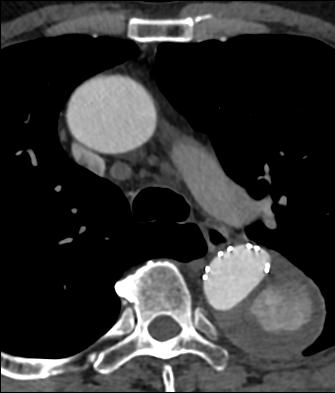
Axial CT angiogram image of the chest.
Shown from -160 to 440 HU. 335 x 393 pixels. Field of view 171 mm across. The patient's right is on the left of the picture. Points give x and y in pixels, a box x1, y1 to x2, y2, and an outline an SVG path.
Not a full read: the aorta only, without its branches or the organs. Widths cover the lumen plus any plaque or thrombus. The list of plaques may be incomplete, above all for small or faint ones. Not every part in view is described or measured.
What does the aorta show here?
Ascending aorta: x1=67 y1=76 x2=155 y2=152
- finding: mild dilatation
- size: about 43 mm across
Descending aorta: x1=204 y1=245 x2=325 y2=357
- finding: dissected and aneurysmal
- size: 66 x 51 mm
- true lumen: (x=233, y=277), on the right anterior side, near 300 HU
- false lumen: outline M265 291L282 297L274 307L276 314L286 308L278 322H290L298 317L294 308L297 303L303 321L294 329L286 324L268 329L269 324H263L262 320H268L270 316L256 313L257 310L266 312L269 309L263 294Z, on the left posterior side, about 170 HU
- non-calcified plaque or thrombus: outline M267 250L281 255L311 282L320 292L325 307L323 330L302 350L287 357H252L233 345L220 329L212 312L213 308L217 310L231 309L258 285L263 275L270 270V256L266 252Z, along the left posterior wall
Bright stent struts ring the lumen.
The ascending aorta is spared here and on the rest of the scan: Stanford type B.